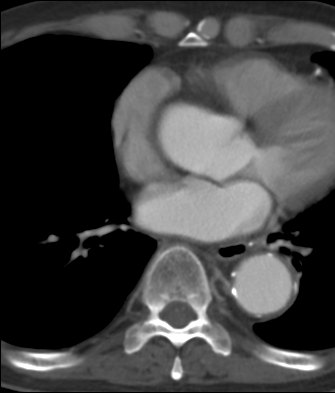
Axial CT angiogram image of the chest.
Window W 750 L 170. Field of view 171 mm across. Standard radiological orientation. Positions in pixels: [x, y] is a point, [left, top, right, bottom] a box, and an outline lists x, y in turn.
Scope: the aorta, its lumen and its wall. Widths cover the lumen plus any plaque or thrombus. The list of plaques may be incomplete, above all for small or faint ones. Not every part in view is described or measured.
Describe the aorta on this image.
Proximal ascending aorta outline [175, 107, 194, 107, 208, 114, 232, 118, 239, 123, 240, 133, 256, 148, 256, 153, 243, 168, 225, 178, 213, 178, 182, 167, 168, 155, 161, 140, 161, 126, 169, 111]: single lumen, without dissection or stenosis; this cut does not show the true width, short axis about 33 mm (oblique cut). Patent lumen: about 310 HU.
Descending aorta outline [264, 252, 273, 253, 291, 267, 296, 279, 296, 293, 291, 304, 282, 313, 270, 319, 257, 319, 245, 313, 234, 301, 231, 294, 231, 272, 245, 258]: mildly dilated, about 34 mm across. Patent lumen: [263, 284]. Non-calcified plaque or thrombus: outline [291, 293, 295, 295, 294, 299, 282, 313, 270, 319, 261, 318, 264, 313, 280, 308], on the left posterior side; outline [278, 257, 291, 267, 295, 275, 294, 279, 290, 277, 286, 268, 277, 259], on the left anterior side. Calcified plaque: [233, 274], on the right anterior side; [234, 291], on the right side.